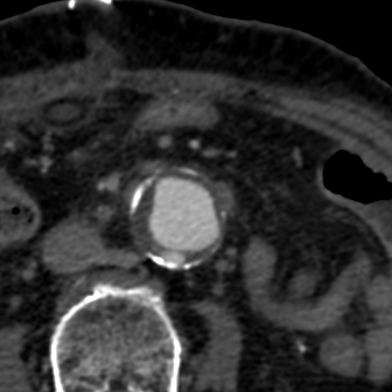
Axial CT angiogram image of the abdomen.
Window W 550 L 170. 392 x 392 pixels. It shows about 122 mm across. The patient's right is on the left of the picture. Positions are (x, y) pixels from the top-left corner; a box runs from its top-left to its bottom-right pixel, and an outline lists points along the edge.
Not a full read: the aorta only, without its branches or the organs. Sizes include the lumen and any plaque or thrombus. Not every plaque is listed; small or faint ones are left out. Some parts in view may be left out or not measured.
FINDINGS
Abdominal aorta (129, 165)-(225, 269): aneurysmal, 33 x 29 mm. Contrast-filled lumen: outline (166, 178) (201, 186) (212, 200) (218, 230) (216, 237) (202, 248) (177, 250) (182, 255) (182, 264) (178, 266) (161, 257) (172, 249) (159, 243) (151, 230) (157, 185). Non-calcified wall material: (141, 230), on the right side; (195, 255), on the left posterior side; (205, 184), on the left anterior side. Calcified plaque: (137, 196), on the right side; (158, 260), along the posterior wall; (187, 266), along the posterior wall.
Conclusion:
Aneurysm of the abdominal aorta. Calcified plaque and non-calcified plaque or thrombus.